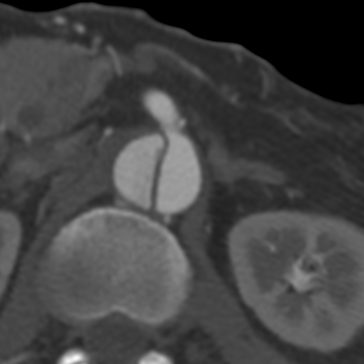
CT angiography of the aorta, axial slice.
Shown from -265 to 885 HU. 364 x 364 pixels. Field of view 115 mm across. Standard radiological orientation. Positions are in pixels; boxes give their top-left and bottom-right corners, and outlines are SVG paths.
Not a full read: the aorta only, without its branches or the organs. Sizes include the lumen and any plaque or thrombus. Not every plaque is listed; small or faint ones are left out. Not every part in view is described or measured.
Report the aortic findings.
Aorta outline M166 119H177L182 124L199 164V192L177 211L142 207L124 197L115 184L119 153L134 140L156 134Z: dissection, diameter about 28 mm. True lumen: (x=179, y=180), along the left wall, near 440 HU. False lumen: outline M153 134L163 139V147L152 172L150 205L142 207L119 192L115 184V162L128 144Z, along the right wall, about 390 HU.